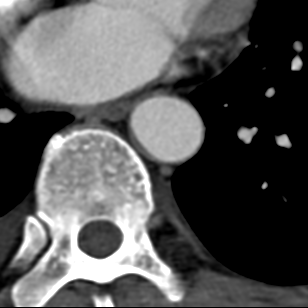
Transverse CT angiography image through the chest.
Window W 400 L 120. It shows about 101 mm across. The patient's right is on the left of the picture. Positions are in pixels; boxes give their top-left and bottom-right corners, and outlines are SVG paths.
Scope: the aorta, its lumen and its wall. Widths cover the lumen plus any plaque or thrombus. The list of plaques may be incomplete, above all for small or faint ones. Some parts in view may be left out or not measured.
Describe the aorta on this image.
Descending aorta x1=131 y1=98 x2=199 y2=160: not aneurysmal, dissected or narrowed, 24 x 20 mm.